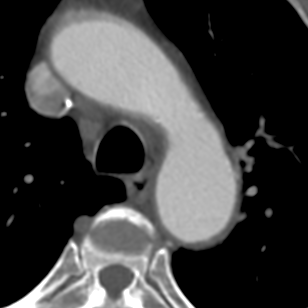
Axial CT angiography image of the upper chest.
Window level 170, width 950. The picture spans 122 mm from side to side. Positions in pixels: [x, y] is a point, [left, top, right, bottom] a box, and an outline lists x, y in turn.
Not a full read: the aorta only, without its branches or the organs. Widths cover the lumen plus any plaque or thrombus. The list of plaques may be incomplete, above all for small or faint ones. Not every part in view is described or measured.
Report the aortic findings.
Aortic arch: outline [100, 16, 131, 24, 160, 50, 219, 136, 222, 151, 237, 176, 237, 187, 227, 222, 219, 232, 207, 239, 186, 242, 176, 237, 163, 224, 159, 215, 156, 186, 169, 149, 166, 130, 144, 114, 106, 104, 84, 94, 53, 65, 53, 38, 72, 21, 97, 19]
- finding: single lumen, without aneurysm or stenosis
- size: seen along its length, about 32 mm in width
- contrast-filled lumen: near 380 HU